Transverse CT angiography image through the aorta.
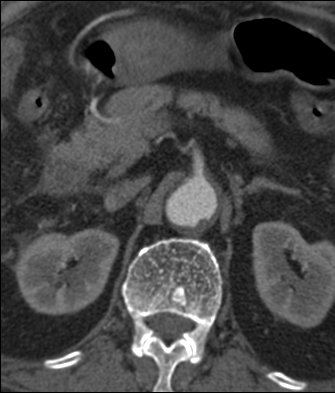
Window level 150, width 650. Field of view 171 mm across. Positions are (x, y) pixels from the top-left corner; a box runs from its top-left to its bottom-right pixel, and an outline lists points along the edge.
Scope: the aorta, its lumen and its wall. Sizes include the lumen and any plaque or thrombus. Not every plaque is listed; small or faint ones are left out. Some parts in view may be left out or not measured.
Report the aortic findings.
Aorta outline (186, 178) (203, 178) (213, 189) (215, 195) (214, 211) (207, 218) (200, 218) (194, 224) (178, 224) (173, 222) (168, 215) (168, 200) (183, 185): not aneurysmal, dissected or narrowed, short axis about 22 mm (oblique cut).